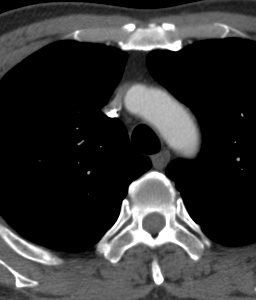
Transverse CT angiography image through the upper chest.
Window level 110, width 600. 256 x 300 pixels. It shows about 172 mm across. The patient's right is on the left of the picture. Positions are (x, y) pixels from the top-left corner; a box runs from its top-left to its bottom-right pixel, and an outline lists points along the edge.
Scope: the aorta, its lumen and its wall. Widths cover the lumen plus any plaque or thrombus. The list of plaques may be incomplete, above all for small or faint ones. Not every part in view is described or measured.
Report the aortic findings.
Aortic arch outline (135, 85) (162, 91) (185, 111) (191, 119) (196, 133) (196, 143) (190, 153) (185, 153) (173, 147) (154, 124) (142, 115) (131, 111) (126, 106) (125, 96) (129, 89): unremarkable, cut lengthwise, about 22 mm wide.